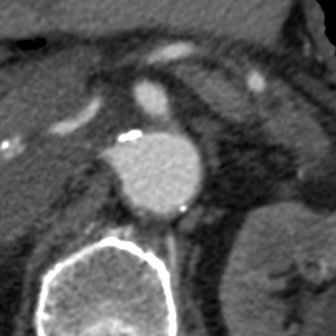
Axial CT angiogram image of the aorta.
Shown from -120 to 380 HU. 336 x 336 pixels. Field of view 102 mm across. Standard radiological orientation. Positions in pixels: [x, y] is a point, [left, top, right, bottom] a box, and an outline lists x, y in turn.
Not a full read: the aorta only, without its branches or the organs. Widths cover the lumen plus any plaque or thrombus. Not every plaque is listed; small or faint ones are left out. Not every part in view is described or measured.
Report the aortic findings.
Aorta [114, 129, 201, 219]: not aneurysmal, dissected or narrowed, diameter about 28 mm. Wall calcification: [133, 134], along the right anterior wall; [183, 208], on the left posterior side.